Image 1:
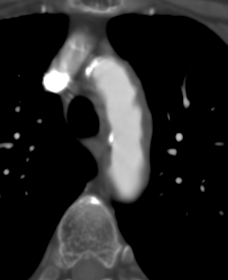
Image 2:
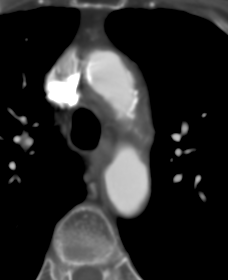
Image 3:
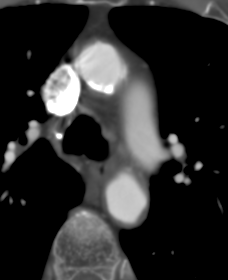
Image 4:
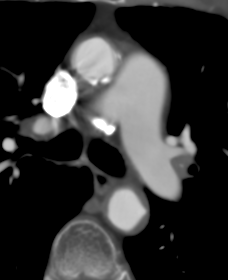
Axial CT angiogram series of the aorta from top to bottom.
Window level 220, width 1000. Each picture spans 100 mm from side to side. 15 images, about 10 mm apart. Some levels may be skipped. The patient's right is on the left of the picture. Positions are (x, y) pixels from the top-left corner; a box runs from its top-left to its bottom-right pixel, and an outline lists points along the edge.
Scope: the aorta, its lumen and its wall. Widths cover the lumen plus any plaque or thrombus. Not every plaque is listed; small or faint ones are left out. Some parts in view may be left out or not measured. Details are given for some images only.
Image 4. Ascending aorta outline (93, 37) (103, 38) (121, 55) (121, 62) (112, 74) (112, 82) (97, 88) (89, 88) (72, 66) (75, 49) (83, 41): not aneurysmal, dissected or narrowed, measuring 22 by 20 mm. Wall calcification: (105, 80), along the posterior wall. Descending thoracic aorta outline (120, 185) (138, 188) (146, 198) (146, 224) (137, 233) (118, 231) (104, 217) (106, 196): no aneurysm, dissection or stenosis, about 21 mm across. Contrast-filled lumen: (125, 210). Non-calcified plaque or thrombus: (140, 226), along the left posterior wall; (141, 196), on the left anterior side.
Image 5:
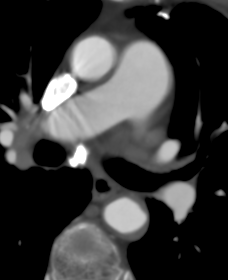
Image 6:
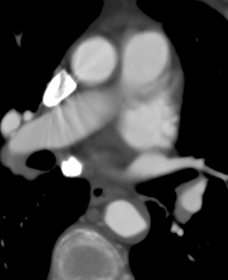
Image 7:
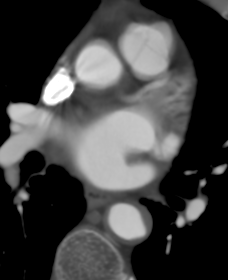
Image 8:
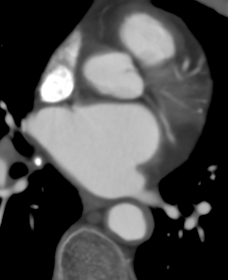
Image 7. Proximal ascending aorta outline (90, 43) (105, 43) (121, 64) (118, 79) (103, 88) (86, 85) (80, 82) (75, 74) (77, 57): no aneurysm, dissection or stenosis, measuring 21 by 20 mm. Descending thoracic aorta outline (125, 200) (138, 203) (151, 218) (151, 229) (135, 244) (123, 244) (104, 227) (104, 211) (113, 202): single lumen, without aneurysm or stenosis, 22 x 18 mm. Contrast-filled lumen: (125, 221). Non-calcified plaque or thrombus: (147, 219), along the left wall.
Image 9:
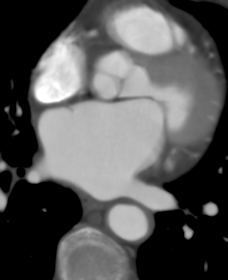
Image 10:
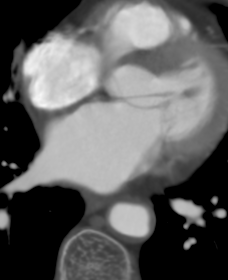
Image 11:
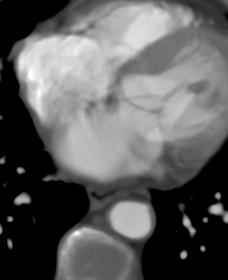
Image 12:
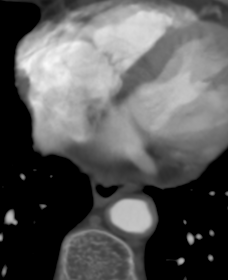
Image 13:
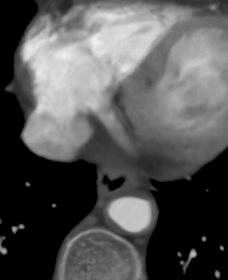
Image 11. Descending thoracic aorta outline (120, 202) (138, 202) (147, 206) (151, 216) (151, 228) (141, 238) (123, 235) (112, 227) (110, 211): single lumen, without aneurysm or stenosis, 19 x 16 mm.
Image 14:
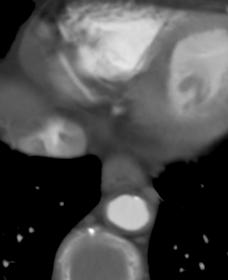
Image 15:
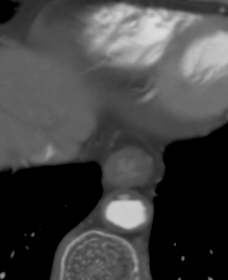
Image 15. Aorta outline (121, 199) (139, 200) (146, 208) (146, 219) (132, 228) (124, 228) (109, 221) (106, 218) (106, 206) (112, 200): single lumen, without aneurysm or stenosis, about 13 mm wide, cut at a slant.
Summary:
No aneurysm, dissection or stenosis on these images. Calcified and non-calcified wall material.